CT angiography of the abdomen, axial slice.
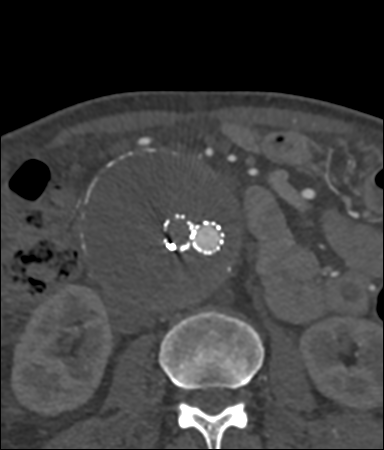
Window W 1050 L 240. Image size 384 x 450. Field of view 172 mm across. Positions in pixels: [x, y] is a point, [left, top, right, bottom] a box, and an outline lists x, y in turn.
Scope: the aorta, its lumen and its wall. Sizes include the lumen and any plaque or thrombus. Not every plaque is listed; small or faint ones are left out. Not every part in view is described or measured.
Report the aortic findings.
Abdominal aorta: [74, 146, 243, 314]
- finding: aneurysmal dilatation
- size: diameter about 76 mm
- contrast-filled lumen: [208, 238], on the left side, about 380 HU
- non-calcified plaque or thrombus: [122, 227]
A stent is in place; its struts show as bright spots around the lumen.